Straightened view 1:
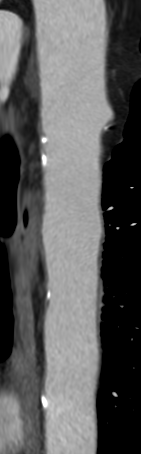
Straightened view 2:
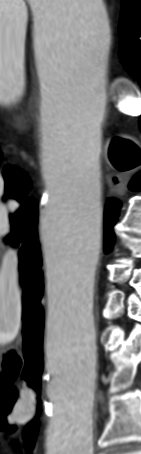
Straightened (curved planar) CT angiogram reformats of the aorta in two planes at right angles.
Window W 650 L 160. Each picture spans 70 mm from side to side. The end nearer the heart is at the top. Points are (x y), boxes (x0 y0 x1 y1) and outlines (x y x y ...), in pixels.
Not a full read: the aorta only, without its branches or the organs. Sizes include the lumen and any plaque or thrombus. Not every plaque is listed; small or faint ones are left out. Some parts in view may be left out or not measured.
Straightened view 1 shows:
Aorta from the ascending part to the descending thoracic part (34 0 110 453): no aneurysm, dissection or stenosis, greatest width here about 33 mm. Wall calcification: (44 140); (44 158); (44 402); (49 294).
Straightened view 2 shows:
Aorta from the ascending part to the descending thoracic part (29 0 109 453): slightly wide in the ascending part (borderline), with no dissection or stenosis, greatest width here about 36 mm. Wall calcification: (44 198); (47 377); (48 408).
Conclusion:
Borderline calibre of the ascending aorta. Atherosclerosis, with calcified plaque.